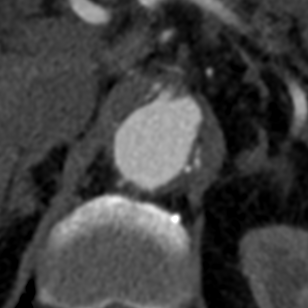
Axial CT angiogram image of the aorta.
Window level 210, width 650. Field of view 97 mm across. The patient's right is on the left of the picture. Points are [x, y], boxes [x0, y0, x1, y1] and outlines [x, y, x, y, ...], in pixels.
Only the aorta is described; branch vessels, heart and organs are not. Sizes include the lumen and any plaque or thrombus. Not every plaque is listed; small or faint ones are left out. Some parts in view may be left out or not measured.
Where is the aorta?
[114, 95, 199, 188].
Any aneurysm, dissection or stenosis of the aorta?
No dissection or stenosis seen; the true width is hard to judge on this cut.
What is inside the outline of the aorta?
Lumen: about 310 HU.
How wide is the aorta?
About 23 mm wide, cut at a slant.